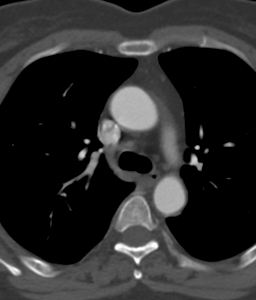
Transverse CT angiogram image through the chest.
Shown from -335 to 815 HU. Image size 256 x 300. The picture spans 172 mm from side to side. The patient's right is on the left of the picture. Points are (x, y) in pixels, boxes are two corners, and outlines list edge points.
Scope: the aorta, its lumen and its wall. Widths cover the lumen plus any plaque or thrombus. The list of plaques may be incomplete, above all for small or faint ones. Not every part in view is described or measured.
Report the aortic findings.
Ascending aorta (111, 87)-(156, 129): single lumen, without aneurysm or stenosis, measuring 32 by 27 mm.
Descending aorta (153, 176)-(185, 215): normal, measuring 26 by 22 mm.